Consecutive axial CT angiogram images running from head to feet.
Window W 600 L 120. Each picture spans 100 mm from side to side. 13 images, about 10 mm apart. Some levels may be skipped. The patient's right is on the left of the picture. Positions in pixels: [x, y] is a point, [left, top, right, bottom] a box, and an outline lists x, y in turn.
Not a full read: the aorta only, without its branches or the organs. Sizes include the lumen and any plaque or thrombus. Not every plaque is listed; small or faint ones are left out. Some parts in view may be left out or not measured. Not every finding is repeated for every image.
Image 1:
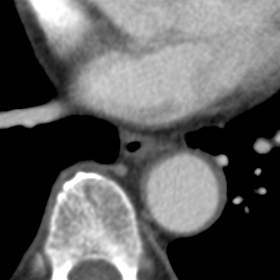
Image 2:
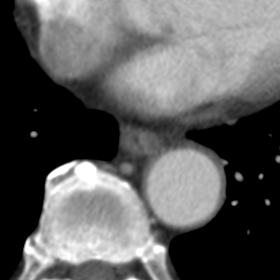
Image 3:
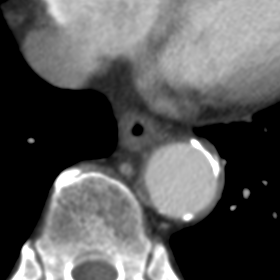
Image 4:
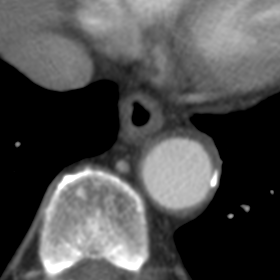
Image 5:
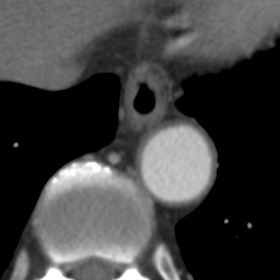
Image 4. Descending thoracic aorta [144, 140, 218, 207]: no aneurysm, dissection or stenosis, 26 x 24 mm. Calcified plaque: [213, 182], along the left wall.
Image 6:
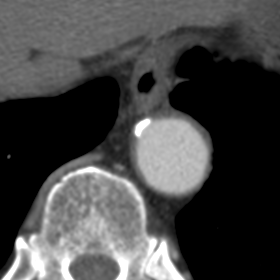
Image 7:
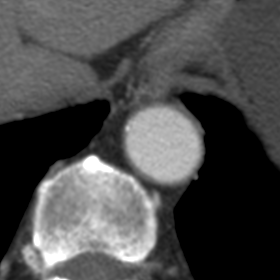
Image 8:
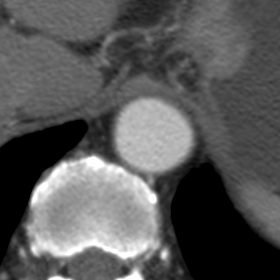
Image 7. Aorta [125, 108, 199, 180]: single lumen, without aneurysm or stenosis, measuring 28 by 24 mm.
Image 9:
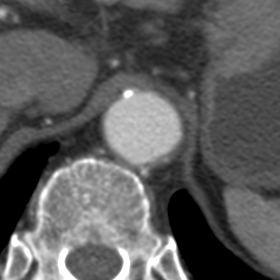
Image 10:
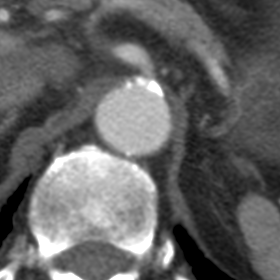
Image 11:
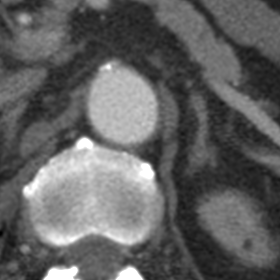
Image 9. Aorta [106, 91, 178, 162]: no aneurysm, dissection or stenosis, 26 x 25 mm. Calcified plaque: [128, 93], on the anterior side.
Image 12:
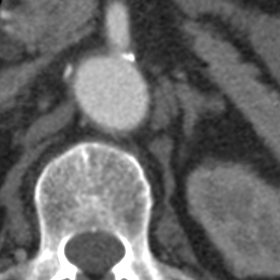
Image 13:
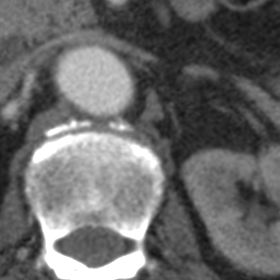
Image 12. Aorta [72, 56, 145, 128]: single lumen, without aneurysm or stenosis, about 24 mm wide, cut at a slant. Calcified plaque: [131, 57], on the left anterior side.
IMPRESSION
No aneurysm, dissection or stenosis on these images. Atherosclerosis, with aortic wall calcification.